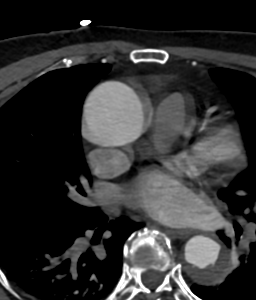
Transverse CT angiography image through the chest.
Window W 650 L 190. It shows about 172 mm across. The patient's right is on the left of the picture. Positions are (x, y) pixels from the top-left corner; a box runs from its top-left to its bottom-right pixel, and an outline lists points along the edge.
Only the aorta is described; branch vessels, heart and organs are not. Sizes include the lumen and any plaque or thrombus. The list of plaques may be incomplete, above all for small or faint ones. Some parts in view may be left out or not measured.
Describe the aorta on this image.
Proximal ascending aorta outline (106, 82) (118, 82) (127, 86) (135, 94) (141, 105) (142, 124) (139, 134) (131, 141) (119, 145) (103, 145) (93, 141) (85, 133) (87, 126) (85, 105) (87, 100) (97, 87): mild dilatation, measuring 44 by 39 mm.
Descending aorta outline (197, 235) (209, 235) (214, 237) (220, 241) (229, 252) (229, 270) (226, 275) (217, 282) (202, 283) (197, 281) (185, 271) (179, 262) (179, 255) (183, 246) (189, 239): non-enhancing thickening of the wall, diameter about 34 mm. Contrast-filled lumen: outline (195, 236) (207, 237) (219, 246) (217, 256) (213, 263) (209, 263) (204, 267) (199, 267) (185, 258) (186, 244), on the right anterior side, 45% of the cross-section, about 310 HU. Wall thickening: (214, 273), on the left posterior side, about 60 HU.